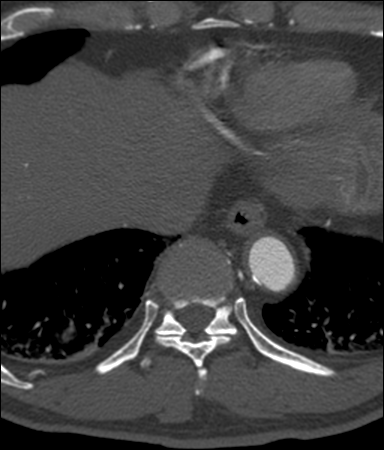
Transverse CT angiogram image through the chest.
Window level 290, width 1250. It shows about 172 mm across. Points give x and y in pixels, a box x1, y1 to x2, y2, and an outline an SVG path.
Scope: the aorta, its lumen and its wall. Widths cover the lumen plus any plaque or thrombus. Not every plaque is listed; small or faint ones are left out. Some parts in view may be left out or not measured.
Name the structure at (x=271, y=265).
Contrast-filled lumen of the descending thoracic aorta.
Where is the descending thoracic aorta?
x1=245 y1=237 x2=293 y2=290.
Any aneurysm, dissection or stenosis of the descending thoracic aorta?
No aneurysm, dissection or stenosis.
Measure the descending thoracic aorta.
About 23 mm across.
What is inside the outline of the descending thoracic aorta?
Contrast-filled lumen: near 500 HU. Calcified plaque: (x=255, y=279), on the right posterior side.